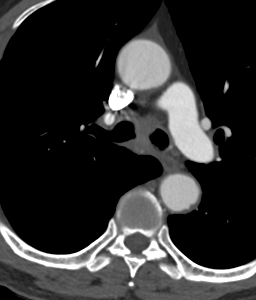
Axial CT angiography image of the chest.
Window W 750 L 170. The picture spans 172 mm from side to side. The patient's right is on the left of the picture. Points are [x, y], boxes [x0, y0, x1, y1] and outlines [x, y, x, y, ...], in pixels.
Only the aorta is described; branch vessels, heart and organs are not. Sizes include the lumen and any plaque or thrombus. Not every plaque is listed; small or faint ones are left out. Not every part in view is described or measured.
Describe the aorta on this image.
Ascending aorta [118, 40, 169, 88]: not aneurysmal, dissected or narrowed, about 34 mm across.
Descending aorta [161, 174, 200, 212]: no aneurysm, dissection or stenosis, about 26 mm across. Non-calcified plaque or thrombus: [192, 206], on the left posterior side.